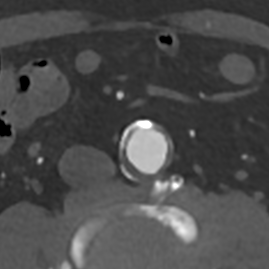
Transverse CT angiogram image through the abdomen.
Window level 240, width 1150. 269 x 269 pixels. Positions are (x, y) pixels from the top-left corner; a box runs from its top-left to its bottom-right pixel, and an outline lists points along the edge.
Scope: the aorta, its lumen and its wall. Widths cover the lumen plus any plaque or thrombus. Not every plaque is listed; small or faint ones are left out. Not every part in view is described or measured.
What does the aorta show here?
Abdominal aorta: (122, 128)-(169, 180)
- finding: no aneurysm, dissection or stenosis
- lumen: outline (160, 134) (167, 145) (162, 163) (152, 173) (140, 170) (128, 158) (127, 144) (135, 135)